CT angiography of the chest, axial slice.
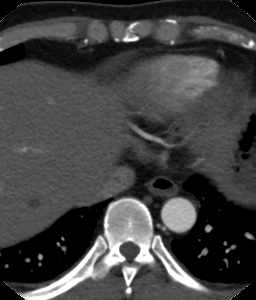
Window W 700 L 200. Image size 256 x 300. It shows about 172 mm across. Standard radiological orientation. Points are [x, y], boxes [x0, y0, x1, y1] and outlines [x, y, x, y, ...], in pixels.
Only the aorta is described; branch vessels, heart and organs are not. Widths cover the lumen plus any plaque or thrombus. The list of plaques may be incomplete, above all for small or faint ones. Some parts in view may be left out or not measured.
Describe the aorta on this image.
[{"segment": "descending thoracic aorta", "location": "[162, 198, 195, 231]", "finding": "normal", "size": "23 x 22 mm"}]